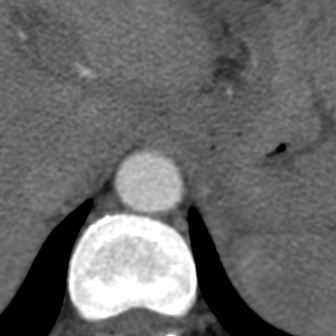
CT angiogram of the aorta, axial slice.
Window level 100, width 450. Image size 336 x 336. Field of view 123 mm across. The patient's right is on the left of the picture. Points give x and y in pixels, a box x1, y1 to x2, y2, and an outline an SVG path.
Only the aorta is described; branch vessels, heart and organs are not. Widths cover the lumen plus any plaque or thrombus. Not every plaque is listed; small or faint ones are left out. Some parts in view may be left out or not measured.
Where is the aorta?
Outline M144 150H158L179 169L181 198L170 209L144 213L128 206L118 194L116 174L120 165L134 152Z.
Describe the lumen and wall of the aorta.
Contrast-filled lumen: near 200 HU.
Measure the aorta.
Measuring 25 by 23 mm.
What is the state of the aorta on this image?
Single lumen, without aneurysm or stenosis.